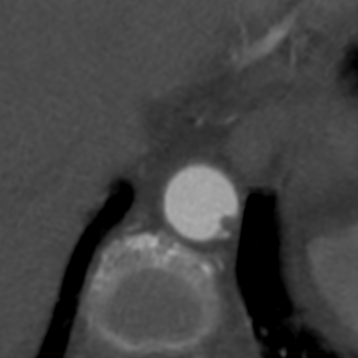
Transverse CT angiogram image through the aorta.
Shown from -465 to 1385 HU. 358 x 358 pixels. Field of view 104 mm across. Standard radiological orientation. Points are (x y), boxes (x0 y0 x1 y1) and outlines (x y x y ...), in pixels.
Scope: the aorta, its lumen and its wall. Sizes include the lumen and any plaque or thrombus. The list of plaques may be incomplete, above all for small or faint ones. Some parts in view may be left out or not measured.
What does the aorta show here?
Aorta: outline (189 165 220 170 234 187 238 219 234 228 215 242 185 238 163 214 168 182)
- finding: single lumen, without aneurysm or stenosis
- size: measuring 24 by 22 mm
- non-calcified wall material: (228 224), on the left posterior side